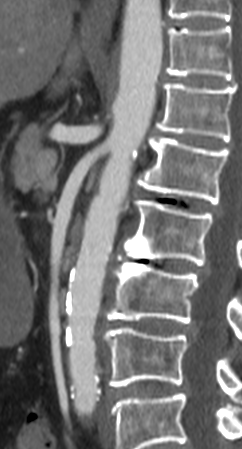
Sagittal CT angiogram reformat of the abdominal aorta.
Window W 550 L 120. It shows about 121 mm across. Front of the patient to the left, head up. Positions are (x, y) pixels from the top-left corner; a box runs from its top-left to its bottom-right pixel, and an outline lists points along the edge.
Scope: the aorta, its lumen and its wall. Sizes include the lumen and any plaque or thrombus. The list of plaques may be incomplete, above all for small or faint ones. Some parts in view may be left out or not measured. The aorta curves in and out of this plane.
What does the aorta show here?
Aorta from the descending thoracic part to the abdominal part outline (127, 0) (159, 0) (162, 79) (137, 161) (131, 166) (124, 212) (116, 219) (113, 252) (101, 289) (97, 321) (100, 392) (93, 415) (78, 415) (70, 393) (65, 347) (66, 291) (113, 129): no aneurysm, dissection or stenosis, up to about 20 mm wide on this picture. Non-calcified plaque or thrombus: outline (95, 324) (98, 325) (97, 330) (100, 333) (101, 343) (100, 376) (97, 375) (94, 367) (98, 359) (93, 357); (158, 89). Wall calcification: (68, 303); (68, 340); (72, 396); (96, 378); (134, 154).